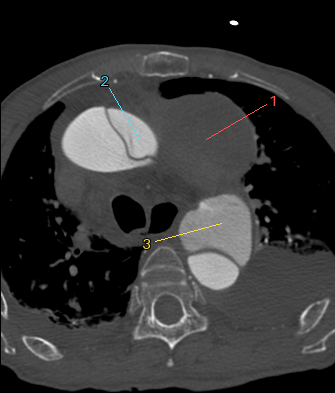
CT angiography of the upper chest, axial slice.
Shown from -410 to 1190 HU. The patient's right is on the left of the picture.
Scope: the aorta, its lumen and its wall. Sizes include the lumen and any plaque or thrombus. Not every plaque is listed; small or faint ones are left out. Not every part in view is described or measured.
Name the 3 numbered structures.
1. Non-calcified plaque or thrombus in the aortic arch.
2. True lumen of the aortic arch.
3. False lumen of the aortic arch.
Aneurysm with dissection of the aortic arch.